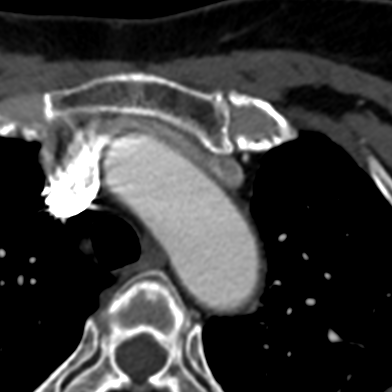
Axial CT angiography image of the upper chest.
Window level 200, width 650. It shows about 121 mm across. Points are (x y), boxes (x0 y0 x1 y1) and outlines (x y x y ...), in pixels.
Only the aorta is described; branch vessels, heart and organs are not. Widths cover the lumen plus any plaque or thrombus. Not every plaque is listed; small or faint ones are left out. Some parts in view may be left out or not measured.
FINDINGS
Aortic arch outline (124 131 144 131 159 142 174 146 240 212 255 238 261 259 261 286 244 310 230 315 204 310 188 294 167 251 145 223 106 186 102 146): single lumen, without aneurysm or stenosis, cut lengthwise, about 26 mm wide. Lumen: near 320 HU.
Summary:
No aneurysm, dissection or stenosis here.